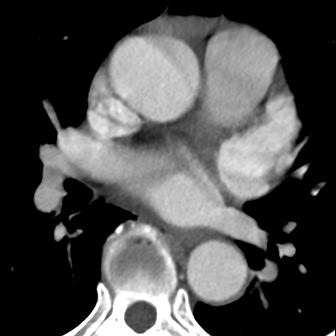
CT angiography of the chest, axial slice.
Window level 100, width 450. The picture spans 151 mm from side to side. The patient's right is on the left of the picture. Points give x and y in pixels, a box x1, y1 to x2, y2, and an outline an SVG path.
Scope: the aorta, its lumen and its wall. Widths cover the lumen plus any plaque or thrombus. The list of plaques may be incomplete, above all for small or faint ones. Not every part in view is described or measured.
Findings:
Proximal ascending aorta x1=110 y1=36 x2=197 y2=120: slightly wide (borderline), with no dissection or stenosis, about 39 mm across.
Descending aorta x1=188 y1=241 x2=245 y2=299: no aneurysm, dissection or stenosis, 27 x 26 mm. Contrast-filled lumen: about 210 HU.
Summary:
Borderline calibre of the proximal ascending aorta.